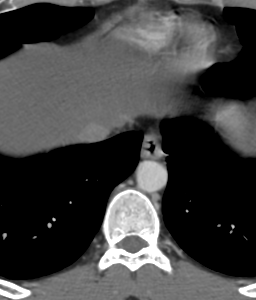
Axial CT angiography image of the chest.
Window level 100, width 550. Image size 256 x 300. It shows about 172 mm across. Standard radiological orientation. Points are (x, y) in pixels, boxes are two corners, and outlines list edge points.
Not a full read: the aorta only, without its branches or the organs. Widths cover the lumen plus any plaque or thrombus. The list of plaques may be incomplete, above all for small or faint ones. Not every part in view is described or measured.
Findings:
Descending thoracic aorta (137, 161)-(166, 192): normal, measuring 22 by 20 mm. Lumen: near 230 HU.
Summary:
Normal aorta here.